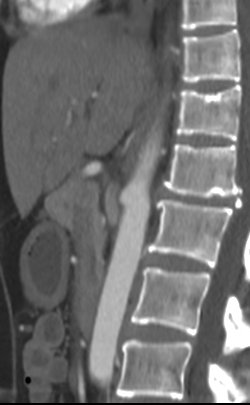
CT angiogram of the abdomen, sagittal view.
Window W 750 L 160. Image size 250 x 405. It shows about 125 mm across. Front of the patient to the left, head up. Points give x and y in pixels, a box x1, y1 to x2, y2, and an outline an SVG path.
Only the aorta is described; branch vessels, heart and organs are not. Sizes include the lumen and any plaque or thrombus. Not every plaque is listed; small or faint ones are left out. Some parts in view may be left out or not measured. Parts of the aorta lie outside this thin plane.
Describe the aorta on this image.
[{"segment": "abdominal aorta", "location": "outline M148 146H155L156 153L151 162L146 184L148 209L142 244L115 338L111 373L106 379H97L93 376L90 365L92 340L104 285L126 209V205L120 198L137 174L142 162L141 156L145 154Z", "finding": "normal", "size": "cut off-center by this plane"}]